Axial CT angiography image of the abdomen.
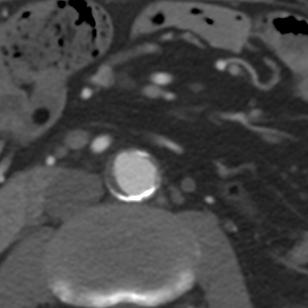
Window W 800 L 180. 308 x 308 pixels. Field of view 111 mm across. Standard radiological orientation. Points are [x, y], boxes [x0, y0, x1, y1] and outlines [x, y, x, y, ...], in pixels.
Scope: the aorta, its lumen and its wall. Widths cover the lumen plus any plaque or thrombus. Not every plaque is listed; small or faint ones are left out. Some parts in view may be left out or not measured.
FINDINGS
Abdominal aorta [107, 151, 160, 200]: no aneurysm, dissection or stenosis, 20 x 18 mm. Lumen: [134, 173]. Non-calcified wall material: outline [109, 166, 113, 168, 119, 185, 118, 192, 109, 185], along the right wall. Wall calcification: [137, 197], along the left posterior wall.
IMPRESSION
No aneurysm, dissection or stenosis here. Atherosclerosis, with calcified plaque and non-calcified plaque or thrombus.